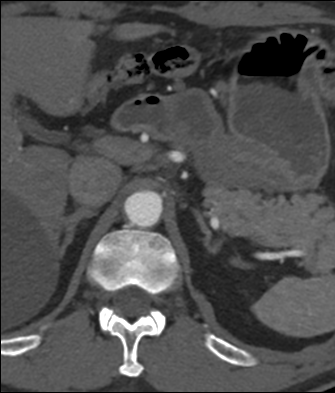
Axial CT angiogram image of the aorta.
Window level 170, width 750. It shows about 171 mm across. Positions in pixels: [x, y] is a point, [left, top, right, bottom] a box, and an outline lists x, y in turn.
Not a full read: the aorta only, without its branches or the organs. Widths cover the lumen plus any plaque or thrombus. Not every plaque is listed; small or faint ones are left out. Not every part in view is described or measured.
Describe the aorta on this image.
Aorta outline [139, 191, 152, 191, 161, 202, 160, 214, 149, 226, 139, 227, 132, 223, 124, 209, 126, 200]: not aneurysmal, dissected or narrowed, 19 x 19 mm.